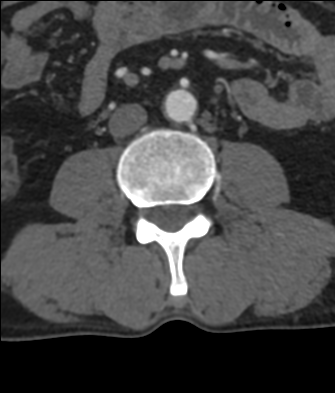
CT angiogram of the abdomen, axial slice.
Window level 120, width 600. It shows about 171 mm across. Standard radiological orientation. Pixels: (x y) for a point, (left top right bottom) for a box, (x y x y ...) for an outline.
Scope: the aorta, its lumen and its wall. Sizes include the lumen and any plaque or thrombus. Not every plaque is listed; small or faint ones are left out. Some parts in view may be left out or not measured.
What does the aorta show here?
Abdominal aorta: (166 90 195 120)
- finding: not aneurysmal, dissected or narrowed
- size: diameter about 16 mm
- lumen: near 230 HU